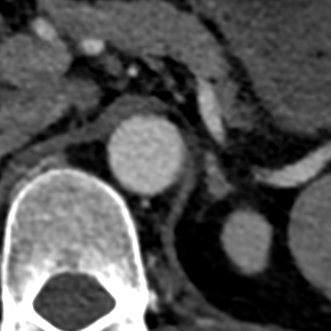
Transverse CT angiogram image through the aorta.
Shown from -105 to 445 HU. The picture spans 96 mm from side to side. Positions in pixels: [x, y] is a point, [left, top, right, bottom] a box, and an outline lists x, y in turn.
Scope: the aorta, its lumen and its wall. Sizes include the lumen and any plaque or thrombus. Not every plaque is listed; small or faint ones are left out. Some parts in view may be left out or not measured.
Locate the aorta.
Outline [133, 117, 163, 119, 180, 138, 178, 168, 173, 178, 154, 192, 140, 192, 126, 185, 110, 162, 112, 136].
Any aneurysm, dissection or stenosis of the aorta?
Not aneurysmal, dissected or narrowed.
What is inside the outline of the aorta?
Lumen: near 250 HU.
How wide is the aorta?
22 x 21 mm.